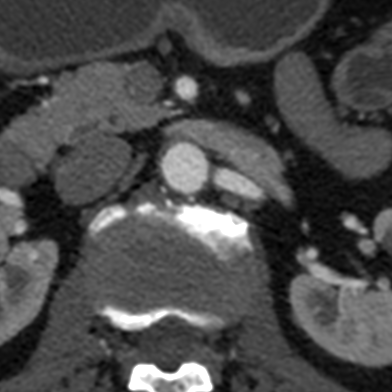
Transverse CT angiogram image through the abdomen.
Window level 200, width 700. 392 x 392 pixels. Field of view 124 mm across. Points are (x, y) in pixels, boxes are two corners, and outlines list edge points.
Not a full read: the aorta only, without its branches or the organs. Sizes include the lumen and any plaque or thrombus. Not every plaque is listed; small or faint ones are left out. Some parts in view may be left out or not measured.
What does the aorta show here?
Abdominal aorta: (163, 144)-(206, 190)
- finding: no aneurysm, dissection or stenosis
- size: measuring 15 by 14 mm